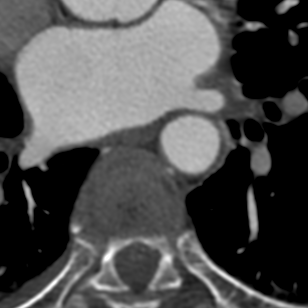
Axial CT angiography image of the chest.
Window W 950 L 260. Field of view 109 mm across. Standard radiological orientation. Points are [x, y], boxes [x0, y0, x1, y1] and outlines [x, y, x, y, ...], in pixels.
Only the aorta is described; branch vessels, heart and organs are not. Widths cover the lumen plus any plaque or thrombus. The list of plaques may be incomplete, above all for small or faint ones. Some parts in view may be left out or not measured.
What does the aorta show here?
Descending thoracic aorta [159, 114, 219, 176]: not aneurysmal, dissected or narrowed, measuring 23 by 22 mm. Contrast-filled lumen: about 450 HU.